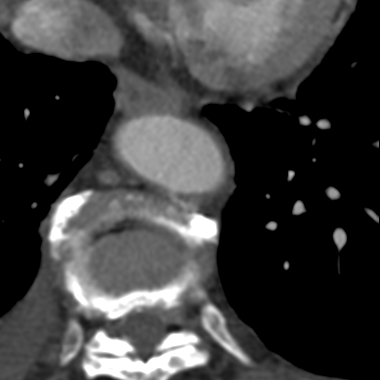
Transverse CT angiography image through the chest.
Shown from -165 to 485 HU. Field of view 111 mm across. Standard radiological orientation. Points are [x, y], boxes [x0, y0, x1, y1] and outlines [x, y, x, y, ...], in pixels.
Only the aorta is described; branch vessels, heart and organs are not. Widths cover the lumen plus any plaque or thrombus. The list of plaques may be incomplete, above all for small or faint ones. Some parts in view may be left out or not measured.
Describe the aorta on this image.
Descending thoracic aorta [120, 117, 232, 199]: no aneurysm, dissection or stenosis, about 22 mm wide, cut at a slant. Contrast-filled lumen: [172, 153], near 230 HU. Non-calcified wall material: [225, 156], along the left wall.